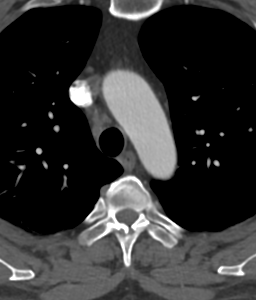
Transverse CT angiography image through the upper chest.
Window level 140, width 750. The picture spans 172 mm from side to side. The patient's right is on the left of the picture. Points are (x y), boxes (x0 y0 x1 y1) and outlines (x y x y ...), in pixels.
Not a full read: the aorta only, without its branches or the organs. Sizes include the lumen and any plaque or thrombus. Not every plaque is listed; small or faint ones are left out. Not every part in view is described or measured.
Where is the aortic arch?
Outline (117 71 132 73 141 78 152 92 164 115 174 148 173 168 166 176 154 175 146 168 134 143 108 105 104 96 103 83 109 74).
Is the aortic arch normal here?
Normal.
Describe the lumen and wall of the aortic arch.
Contrast-filled lumen: near 280 HU.
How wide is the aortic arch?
Cut lengthwise, about 29 mm wide.